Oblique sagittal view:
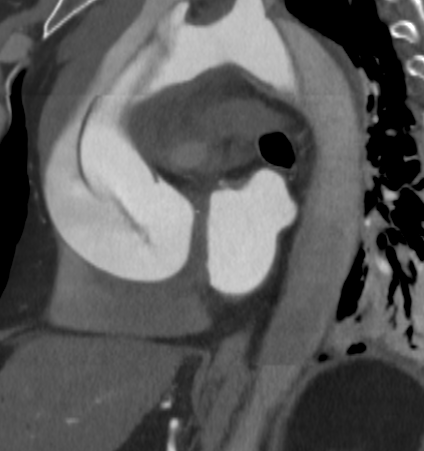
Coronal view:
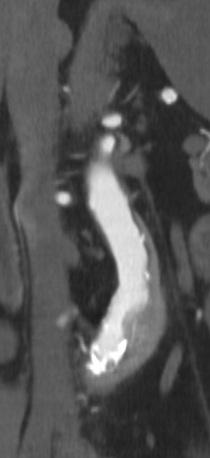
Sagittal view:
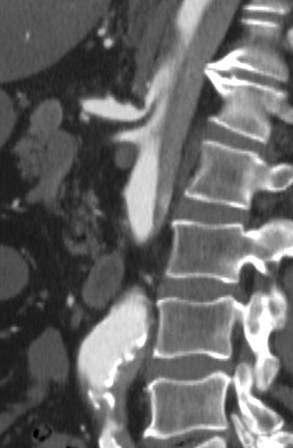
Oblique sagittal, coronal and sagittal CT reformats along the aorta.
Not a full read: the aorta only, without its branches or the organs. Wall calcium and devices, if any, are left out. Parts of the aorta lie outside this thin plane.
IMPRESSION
Arterial phase. Taken as a whole, the scan shows an untreated aortic dissection.